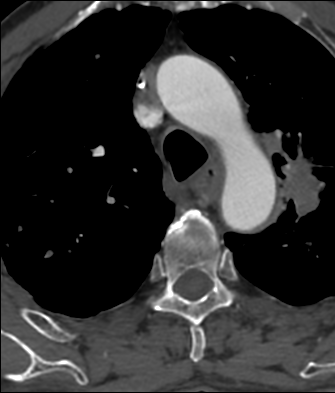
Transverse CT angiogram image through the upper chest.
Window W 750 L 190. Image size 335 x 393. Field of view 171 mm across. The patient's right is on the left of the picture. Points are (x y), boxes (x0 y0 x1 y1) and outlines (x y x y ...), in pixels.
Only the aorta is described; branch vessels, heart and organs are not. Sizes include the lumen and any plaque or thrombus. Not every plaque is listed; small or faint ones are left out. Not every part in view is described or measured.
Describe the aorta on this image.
Aortic arch outline (174 55 196 56 223 75 239 101 243 120 248 130 269 160 275 179 275 198 268 219 260 227 244 232 234 230 225 223 220 206 225 168 219 148 207 135 198 133 176 120 162 105 156 92 155 77 160 64): single lumen, without aneurysm or stenosis, cut lengthwise, about 33 mm wide.